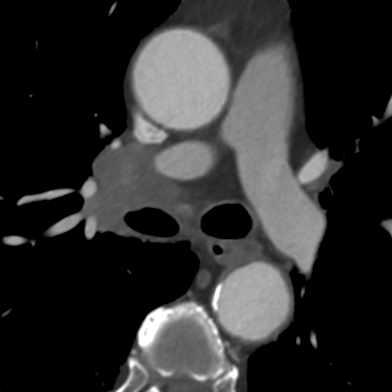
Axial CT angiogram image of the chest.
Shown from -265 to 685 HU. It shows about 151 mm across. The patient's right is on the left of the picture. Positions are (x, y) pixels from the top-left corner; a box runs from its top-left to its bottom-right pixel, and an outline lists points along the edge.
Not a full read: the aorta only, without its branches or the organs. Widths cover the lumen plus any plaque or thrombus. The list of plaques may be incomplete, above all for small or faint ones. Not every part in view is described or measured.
Findings:
Proximal ascending aorta (135, 30)-(227, 128): borderline calibre; not dissected or narrowed, diameter about 37 mm. Patent lumen: about 380 HU.
Descending aorta (212, 264)-(288, 338): single lumen, without aneurysm or stenosis, about 29 mm across. Patent lumen: near 360 HU. Wall calcification: (216, 295), on the right side.
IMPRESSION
Borderline calibre of the proximal ascending aorta. Atherosclerosis, with aortic wall calcification.